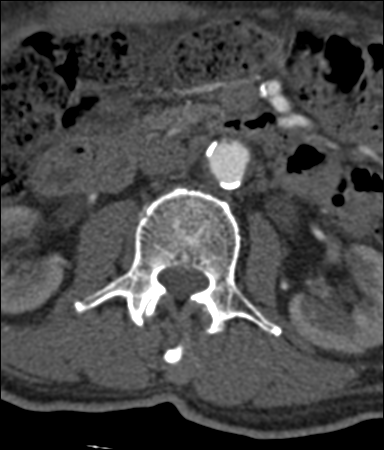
Axial CT angiogram image of the abdomen.
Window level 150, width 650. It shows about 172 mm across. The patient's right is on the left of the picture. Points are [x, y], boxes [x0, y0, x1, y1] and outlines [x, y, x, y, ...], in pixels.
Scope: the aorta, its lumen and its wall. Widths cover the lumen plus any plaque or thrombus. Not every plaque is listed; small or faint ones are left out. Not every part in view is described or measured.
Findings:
Abdominal aorta outline [213, 141, 239, 141, 245, 144, 251, 153, 251, 173, 248, 179, 236, 188, 222, 188, 209, 178, 204, 168, 207, 147]: not aneurysmal, dissected or narrowed, measuring 23 by 21 mm. Contrast-filled lumen: outline [233, 141, 248, 152, 248, 161, 243, 173, 231, 180, 217, 178, 210, 167, 210, 159, 217, 154, 216, 149, 223, 142, 230, 144], about 300 HU. Non-calcified plaque or thrombus: outline [204, 159, 209, 161, 210, 171, 215, 180, 209, 178, 204, 168], on the right side; [248, 171], on the left side. Calcified plaque: [210, 150], on the right anterior side; [234, 185], on the posterior side.
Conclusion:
No aneurysm, dissection or stenosis here. Calcified and non-calcified wall material.